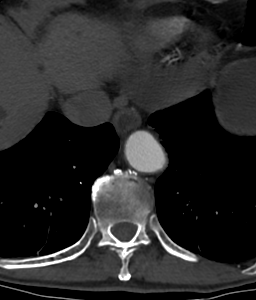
Transverse CT angiogram image through the chest.
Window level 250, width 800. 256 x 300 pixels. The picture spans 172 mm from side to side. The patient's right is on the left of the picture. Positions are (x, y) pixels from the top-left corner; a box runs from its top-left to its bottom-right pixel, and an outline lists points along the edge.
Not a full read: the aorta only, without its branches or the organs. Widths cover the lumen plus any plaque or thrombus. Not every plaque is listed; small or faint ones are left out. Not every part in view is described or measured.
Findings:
Descending aorta (125, 131)-(165, 171): no aneurysm, dissection or stenosis, about 24 mm wide, cut at a slant.
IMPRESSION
No aneurysm, dissection or stenosis here.